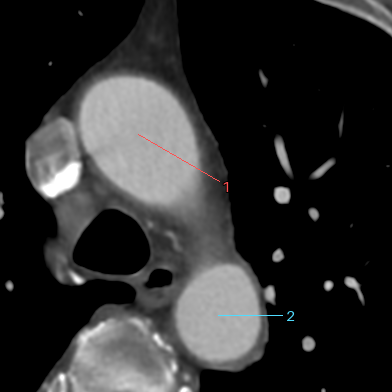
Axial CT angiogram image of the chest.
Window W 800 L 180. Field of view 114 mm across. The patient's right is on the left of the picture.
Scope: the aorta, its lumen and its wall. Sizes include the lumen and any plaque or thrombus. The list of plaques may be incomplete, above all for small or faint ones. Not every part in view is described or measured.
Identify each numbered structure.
1. Contrast-filled lumen of the ascending aorta.
2. Contrast-filled lumen of the descending thoracic aorta.
No aneurysm, dissection or stenosis here.